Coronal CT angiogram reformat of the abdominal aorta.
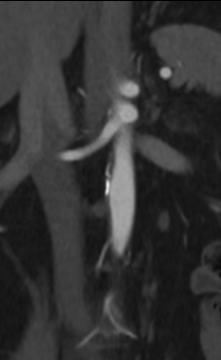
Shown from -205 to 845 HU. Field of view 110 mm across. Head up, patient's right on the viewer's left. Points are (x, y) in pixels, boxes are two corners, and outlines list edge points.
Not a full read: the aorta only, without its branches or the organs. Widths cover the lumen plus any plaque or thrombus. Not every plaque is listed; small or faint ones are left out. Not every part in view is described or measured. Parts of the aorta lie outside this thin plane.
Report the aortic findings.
Abdominal aorta: (104, 100)-(135, 266)
- finding: not aneurysmal, dissected or narrowed
- size: up to about 15 mm wide on this picture
- lumen: (122, 201), about 460 HU
- non-calcified wall material: (111, 151); (123, 259)
- calcified plaque: (108, 185)